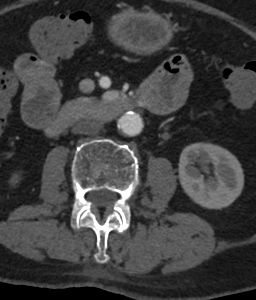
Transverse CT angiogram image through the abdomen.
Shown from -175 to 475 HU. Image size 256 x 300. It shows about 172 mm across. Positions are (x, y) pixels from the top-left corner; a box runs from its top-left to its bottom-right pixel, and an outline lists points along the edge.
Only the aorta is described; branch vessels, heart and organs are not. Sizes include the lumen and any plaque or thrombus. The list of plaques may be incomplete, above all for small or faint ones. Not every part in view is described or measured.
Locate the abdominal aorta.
(118, 112)-(142, 135).
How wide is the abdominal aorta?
Measuring 18 by 16 mm.
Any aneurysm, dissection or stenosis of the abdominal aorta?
No aneurysm, dissection or stenosis.
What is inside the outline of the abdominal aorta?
Patent lumen: near 260 HU. Wall calcification: (130, 112), along the anterior wall.